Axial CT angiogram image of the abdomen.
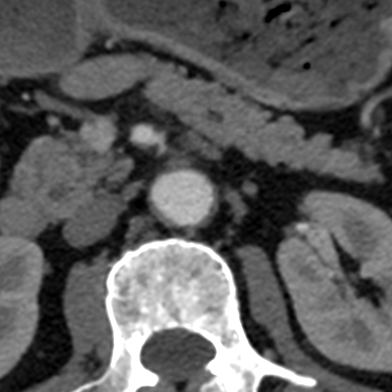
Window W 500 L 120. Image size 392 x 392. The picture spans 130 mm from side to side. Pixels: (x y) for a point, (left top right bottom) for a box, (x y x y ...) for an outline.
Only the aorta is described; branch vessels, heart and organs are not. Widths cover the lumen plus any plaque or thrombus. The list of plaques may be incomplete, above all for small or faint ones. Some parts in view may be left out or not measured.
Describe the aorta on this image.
Abdominal aorta (149 171 217 225): not aneurysmal, dissected or narrowed, about 18 mm wide, cut at a slant. Contrast-filled lumen: outline (180 171 197 175 211 188 207 212 194 223 175 221 153 199 153 188 163 176), near 220 HU. Non-calcified plaque or thrombus: outline (150 200 174 220 173 225 165 225 151 213), on the right posterior side; outline (212 191 217 192 217 214 206 225 200 225 213 199), along the left wall.